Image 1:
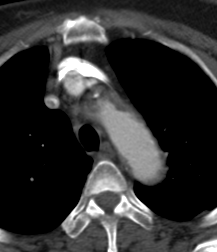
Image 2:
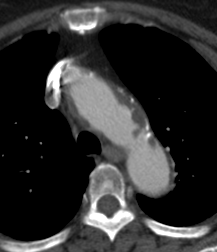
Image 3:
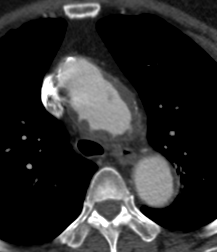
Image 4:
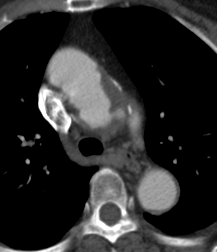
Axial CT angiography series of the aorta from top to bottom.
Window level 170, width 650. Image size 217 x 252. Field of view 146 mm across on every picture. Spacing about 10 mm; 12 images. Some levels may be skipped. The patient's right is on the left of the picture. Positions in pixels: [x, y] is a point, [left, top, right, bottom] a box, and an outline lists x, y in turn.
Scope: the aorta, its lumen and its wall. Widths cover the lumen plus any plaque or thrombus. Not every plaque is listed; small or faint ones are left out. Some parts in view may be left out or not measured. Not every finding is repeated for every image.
Image 1. Aortic arch outline [101, 101, 108, 101, 117, 111, 131, 114, 134, 119, 152, 135, 153, 144, 160, 162, 159, 168, 152, 177, 140, 179, 133, 174, 127, 159, 118, 150, 99, 117]: no aneurysm, dissection or stenosis, cut lengthwise, about 23 mm wide.
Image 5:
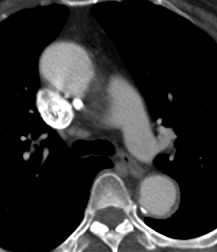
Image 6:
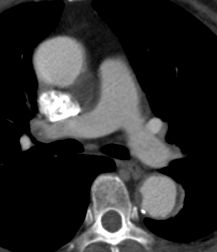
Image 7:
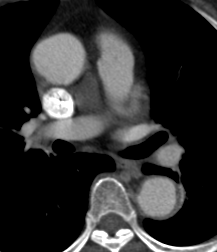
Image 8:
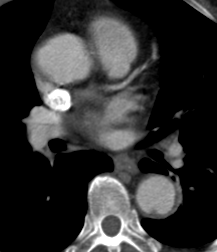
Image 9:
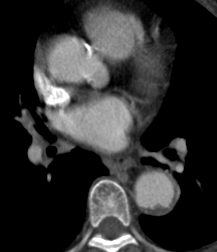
Image 6. Ascending aorta [34, 37, 82, 85]: no aneurysm, dissection or stenosis, diameter about 34 mm. Descending thoracic aorta [136, 173, 180, 217]: wider than usual, diameter about 31 mm. Lumen: [158, 195]. Non-calcified plaque or thrombus: [139, 197], along the right wall; [178, 198], along the left wall. Calcified plaque: [143, 211], along the right posterior wall.
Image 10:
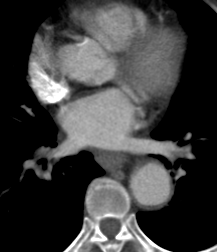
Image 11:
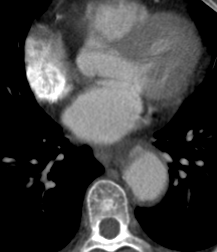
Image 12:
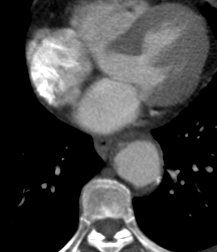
Image 11. Descending thoracic aorta [116, 140, 166, 204]: not aneurysmal, dissected or narrowed, short axis about 29 mm (oblique cut). Lumen: [146, 176], along the left posterior wall. Non-calcified plaque or thrombus: [127, 154], on the right anterior side; [147, 202], on the posterior side.
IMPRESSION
Mild dilatation of the descending thoracic aorta, seen from images 6 to 10. Borderline calibre of the ascending aorta, seen on image 3. No dissection or stenosis on these images. Atherosclerosis, with calcified plaque and non-calcified plaque or thrombus.